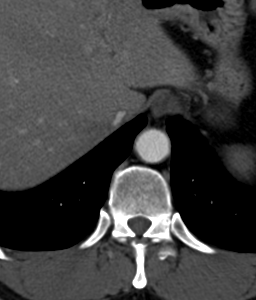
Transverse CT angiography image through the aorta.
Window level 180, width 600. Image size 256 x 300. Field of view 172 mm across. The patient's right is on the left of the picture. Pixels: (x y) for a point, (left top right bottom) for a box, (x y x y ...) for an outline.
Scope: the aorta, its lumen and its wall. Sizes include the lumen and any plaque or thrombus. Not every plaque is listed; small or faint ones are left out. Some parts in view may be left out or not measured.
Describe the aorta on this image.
Aorta (134 129 168 162): no aneurysm, dissection or stenosis, diameter about 23 mm.